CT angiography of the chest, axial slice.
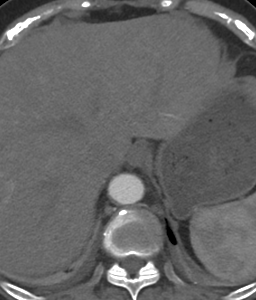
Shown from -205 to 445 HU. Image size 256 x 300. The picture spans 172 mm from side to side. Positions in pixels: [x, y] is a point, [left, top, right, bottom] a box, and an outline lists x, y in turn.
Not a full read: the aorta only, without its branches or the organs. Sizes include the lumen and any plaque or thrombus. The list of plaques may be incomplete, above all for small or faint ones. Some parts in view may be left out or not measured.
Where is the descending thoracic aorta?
[107, 174, 143, 204].
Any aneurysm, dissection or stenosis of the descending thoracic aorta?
No aneurysm, dissection or stenosis.
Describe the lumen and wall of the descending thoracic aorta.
Patent lumen: about 250 HU.
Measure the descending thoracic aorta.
25 x 21 mm.